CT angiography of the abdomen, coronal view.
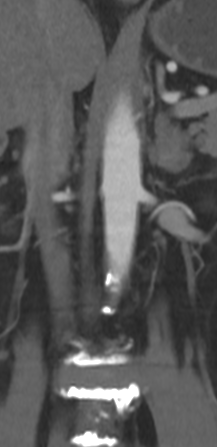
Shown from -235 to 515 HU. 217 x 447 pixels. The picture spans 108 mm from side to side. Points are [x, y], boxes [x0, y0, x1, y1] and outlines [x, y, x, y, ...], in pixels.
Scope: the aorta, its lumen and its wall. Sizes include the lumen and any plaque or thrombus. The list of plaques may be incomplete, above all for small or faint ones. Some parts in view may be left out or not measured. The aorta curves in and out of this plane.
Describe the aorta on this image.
Aorta from the diaphragm to the abdominal part [102, 104, 141, 293]: no aneurysm, dissection or stenosis, up to about 18 mm wide on this picture. Wall calcification: [109, 276].